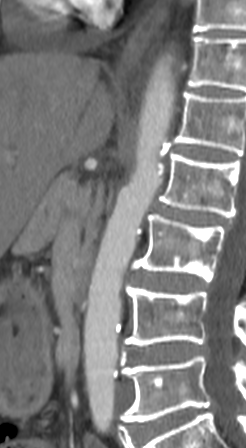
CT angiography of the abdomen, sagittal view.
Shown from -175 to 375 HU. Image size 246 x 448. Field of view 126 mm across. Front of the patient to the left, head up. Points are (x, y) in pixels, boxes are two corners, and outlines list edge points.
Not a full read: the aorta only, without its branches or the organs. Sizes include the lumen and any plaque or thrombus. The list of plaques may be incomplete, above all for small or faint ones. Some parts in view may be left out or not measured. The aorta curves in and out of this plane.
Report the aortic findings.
Aorta from the diaphragm to the abdominal part outline (158, 67) (167, 68) (173, 97) (165, 172) (143, 213) (141, 233) (135, 237) (121, 274) (122, 328) (115, 340) (112, 409) (93, 409) (83, 364) (89, 286) (123, 186) (120, 181) (136, 159) (142, 110): no aneurysm, dissection or stenosis, only partly in this plane. Non-calcified plaque or thrombus: outline (133, 166) (136, 169) (128, 184) (124, 185) (122, 182) (125, 179) (124, 176); (162, 158); (168, 133). Calcified plaque: (115, 374); (118, 328); (139, 231); (160, 166); (165, 149).